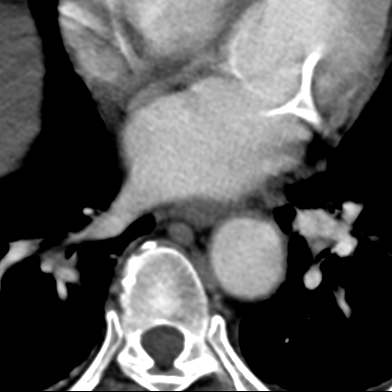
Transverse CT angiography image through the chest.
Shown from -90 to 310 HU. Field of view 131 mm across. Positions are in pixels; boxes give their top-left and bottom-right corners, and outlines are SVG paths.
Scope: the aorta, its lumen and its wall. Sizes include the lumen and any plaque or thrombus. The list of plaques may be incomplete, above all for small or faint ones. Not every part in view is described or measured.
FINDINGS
Descending thoracic aorta outline M233 218L269 224L279 238V275L265 293H233L215 273L211 261L215 234Z: not aneurysmal, dissected or narrowed, measuring 27 by 23 mm. Lumen: about 200 HU.
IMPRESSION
No aneurysm, dissection or stenosis here.